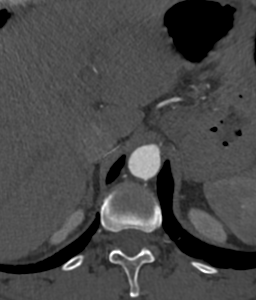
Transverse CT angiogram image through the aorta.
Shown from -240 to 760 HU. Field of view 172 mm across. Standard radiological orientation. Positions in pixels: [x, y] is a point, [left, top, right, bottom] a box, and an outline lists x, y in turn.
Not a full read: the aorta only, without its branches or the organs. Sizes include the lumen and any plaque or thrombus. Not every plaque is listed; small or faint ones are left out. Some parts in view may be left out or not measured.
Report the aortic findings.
Aorta outline [150, 144, 154, 144, 158, 147, 159, 167, 151, 177, 141, 178, 130, 171, 128, 161, 131, 154, 138, 147]: no aneurysm, dissection or stenosis, measuring 25 by 21 mm. Patent lumen: near 480 HU.